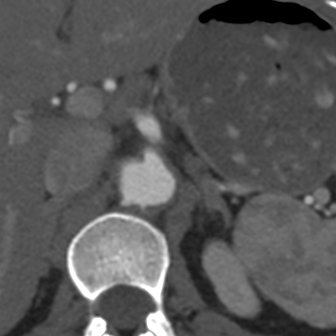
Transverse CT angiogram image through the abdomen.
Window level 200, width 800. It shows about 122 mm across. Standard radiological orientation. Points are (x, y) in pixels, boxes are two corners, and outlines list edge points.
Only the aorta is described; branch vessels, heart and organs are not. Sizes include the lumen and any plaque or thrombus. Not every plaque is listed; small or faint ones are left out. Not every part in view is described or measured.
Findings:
Abdominal aorta outline (148, 154) (156, 154) (161, 159) (174, 180) (174, 188) (165, 201) (153, 205) (132, 203) (122, 193) (122, 171) (128, 163) (141, 163): single lumen, without aneurysm or stenosis, 20 x 18 mm.
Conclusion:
No aneurysm, dissection or stenosis here.